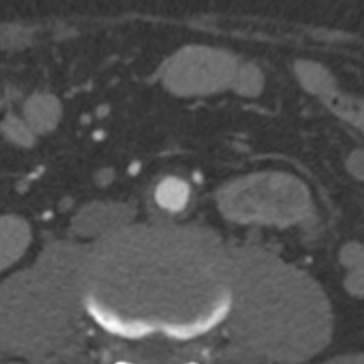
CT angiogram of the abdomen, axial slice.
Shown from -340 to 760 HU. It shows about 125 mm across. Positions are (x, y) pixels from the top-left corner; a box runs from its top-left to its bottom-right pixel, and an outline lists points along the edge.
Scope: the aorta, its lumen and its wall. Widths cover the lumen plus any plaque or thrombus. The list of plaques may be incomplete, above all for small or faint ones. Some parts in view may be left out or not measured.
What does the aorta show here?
[{"segment": "abdominal aorta", "location": "outline (163, 174) (185, 179) (195, 195) (192, 211) (180, 219) (163, 215) (148, 198) (152, 181)", "finding": "wall thickening from plaque or thrombus, without a tight stenosis", "size": "17 x 15 mm", "patent lumen": "(172, 193), taking 55% of the vessel's area", "non-calcified wall material": "outline (190, 193) (195, 195) (195, 204) (188, 215) (171, 219) (161, 213) (162, 209) (172, 213) (179, 211), on the left posterior side"}]